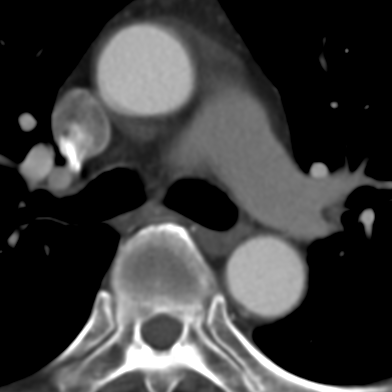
Transverse CT angiogram image through the chest.
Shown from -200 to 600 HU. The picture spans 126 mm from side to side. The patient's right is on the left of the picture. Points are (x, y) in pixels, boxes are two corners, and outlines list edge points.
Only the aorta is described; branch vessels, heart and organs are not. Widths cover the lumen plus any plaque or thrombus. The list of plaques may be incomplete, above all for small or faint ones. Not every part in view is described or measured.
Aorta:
Ascending aorta (99, 25)-(194, 116): single lumen, without aneurysm or stenosis, diameter about 30 mm.
Descending aorta (226, 236)-(304, 316): not aneurysmal, dissected or narrowed, about 26 mm across.
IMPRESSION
No aneurysm, dissection or stenosis here.